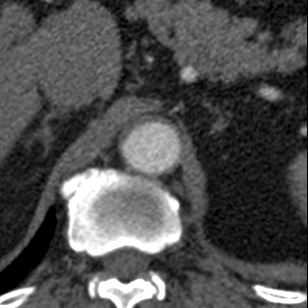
CT angiogram of the aorta, axial slice.
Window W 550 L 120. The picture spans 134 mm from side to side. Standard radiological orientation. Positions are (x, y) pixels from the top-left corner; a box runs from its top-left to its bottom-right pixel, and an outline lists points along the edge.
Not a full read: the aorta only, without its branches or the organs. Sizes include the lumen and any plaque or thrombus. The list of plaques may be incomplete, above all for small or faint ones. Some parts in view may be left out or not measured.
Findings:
Aorta (123, 123)-(179, 173): single lumen, without aneurysm or stenosis, diameter about 24 mm.
Impression:
No aneurysm, dissection or stenosis here.